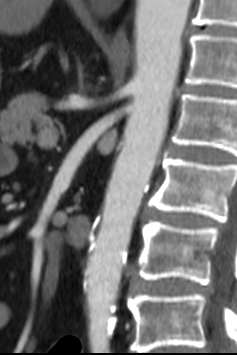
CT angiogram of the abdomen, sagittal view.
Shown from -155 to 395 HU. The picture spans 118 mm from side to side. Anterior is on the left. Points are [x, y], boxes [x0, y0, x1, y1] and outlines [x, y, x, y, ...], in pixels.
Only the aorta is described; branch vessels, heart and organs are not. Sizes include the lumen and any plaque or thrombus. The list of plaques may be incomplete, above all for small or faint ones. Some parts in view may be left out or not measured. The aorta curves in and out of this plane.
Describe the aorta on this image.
[{"segment": "aorta from the descending thoracic part to the abdominal part", "location": "outline [138, 0, 192, 1, 188, 24, 181, 33, 185, 41, 180, 45, 163, 140, 130, 228, 113, 326, 90, 329, 90, 317, 82, 306, 89, 232, 113, 175, 126, 115, 117, 116, 97, 135, 70, 181, 60, 171, 89, 130, 129, 103, 125, 94, 117, 92, 137, 68]", "finding": "not aneurysmal, dissected or narrowed", "size": "greatest width here about 24 mm", "non-calcified plaque or thrombus": "[95, 234]; [183, 38]", "wall calcification": "[97, 220]; [111, 324]; [113, 309]; [124, 256]; [146, 188]"}]